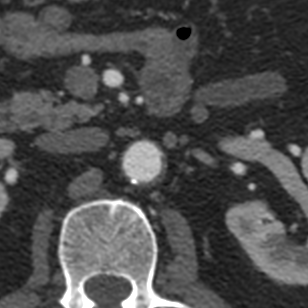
Transverse CT angiography image through the abdomen.
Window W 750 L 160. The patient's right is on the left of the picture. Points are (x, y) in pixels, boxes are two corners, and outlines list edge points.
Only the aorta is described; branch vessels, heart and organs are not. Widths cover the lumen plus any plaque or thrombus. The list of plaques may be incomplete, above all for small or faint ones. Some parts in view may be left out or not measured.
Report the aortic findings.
Abdominal aorta (121, 139)-(166, 184): single lumen, without aneurysm or stenosis. Lumen: outline (135, 143) (150, 143) (160, 154) (158, 172) (148, 180) (133, 180) (123, 166) (127, 151), about 330 HU. Non-calcified plaque or thrombus: outline (154, 143) (158, 143) (166, 155) (166, 168) (158, 180) (153, 178) (161, 166) (161, 153), on the left side, about 60 HU. Wall calcification: (134, 181), along the right posterior wall.